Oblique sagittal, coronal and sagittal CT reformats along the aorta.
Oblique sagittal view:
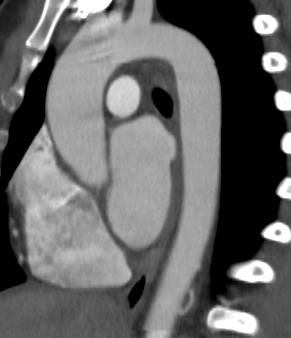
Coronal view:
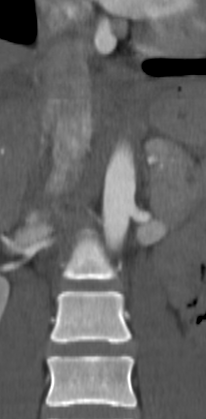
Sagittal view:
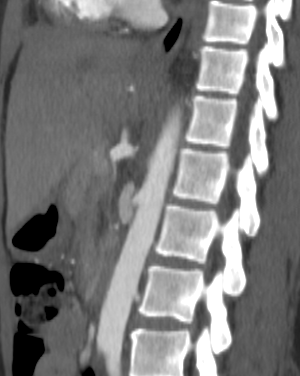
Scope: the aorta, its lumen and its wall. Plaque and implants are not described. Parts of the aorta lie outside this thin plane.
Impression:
Arterial phase. Attenuation in the aorta is near 390 HU. Normal aorta; the patient is younger than 30.